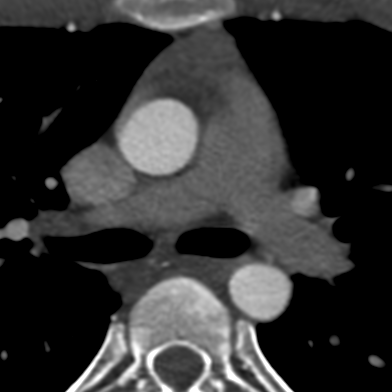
CT angiogram of the chest, axial slice.
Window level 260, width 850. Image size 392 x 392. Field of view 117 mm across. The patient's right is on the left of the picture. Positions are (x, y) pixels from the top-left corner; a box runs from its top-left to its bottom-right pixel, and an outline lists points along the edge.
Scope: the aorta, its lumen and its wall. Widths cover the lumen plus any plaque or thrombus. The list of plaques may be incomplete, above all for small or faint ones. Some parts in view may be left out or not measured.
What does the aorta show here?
Ascending aorta outline (152, 100) (176, 100) (197, 121) (193, 155) (183, 167) (169, 174) (148, 174) (136, 169) (122, 155) (118, 144) (120, 128) (141, 105): normal, about 23 mm across.
Descending thoracic aorta outline (244, 264) (269, 264) (289, 282) (283, 307) (269, 319) (250, 317) (232, 301) (230, 278): normal, about 17 mm across.